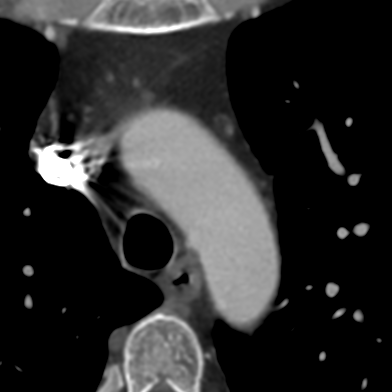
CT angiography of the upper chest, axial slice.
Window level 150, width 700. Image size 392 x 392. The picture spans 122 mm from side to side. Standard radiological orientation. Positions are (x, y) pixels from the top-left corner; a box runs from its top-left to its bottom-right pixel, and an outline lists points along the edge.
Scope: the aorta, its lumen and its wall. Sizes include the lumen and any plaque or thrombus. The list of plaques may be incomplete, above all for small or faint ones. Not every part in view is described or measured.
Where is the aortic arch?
Outline (156, 113) (177, 115) (195, 128) (232, 165) (260, 206) (273, 245) (273, 284) (262, 306) (251, 317) (238, 319) (218, 304) (200, 251) (190, 241) (190, 232) (175, 211) (127, 165) (125, 135) (143, 117).
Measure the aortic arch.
Cut lengthwise, about 23 mm wide.
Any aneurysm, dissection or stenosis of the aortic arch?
Unremarkable.
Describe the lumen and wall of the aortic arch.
Lumen: about 250 HU.